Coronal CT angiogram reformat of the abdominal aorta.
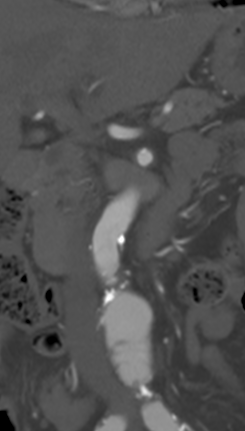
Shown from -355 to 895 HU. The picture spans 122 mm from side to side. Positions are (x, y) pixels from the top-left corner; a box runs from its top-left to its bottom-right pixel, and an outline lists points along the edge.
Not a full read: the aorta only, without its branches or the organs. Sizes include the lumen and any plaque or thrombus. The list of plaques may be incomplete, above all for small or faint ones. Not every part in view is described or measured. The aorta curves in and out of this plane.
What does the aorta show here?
Abdominal aorta outline (126, 191) (136, 191) (138, 199) (133, 216) (125, 230) (125, 241) (119, 240) (118, 237) (115, 238) (118, 245) (101, 232) (97, 232) (95, 228) (107, 206): single lumen, without aneurysm or stenosis, greatest width here about 14 mm. Wall calcification: (121, 239).
Abdominal aorta outline (95, 231) (124, 243) (119, 262) (130, 276) (129, 289) (150, 301) (149, 340) (156, 359) (150, 389) (168, 410) (141, 410) (138, 400) (117, 399) (120, 381) (97, 326) (103, 289) (88, 247): aneurysm, greatest width here about 26 mm. Contrast-filled lumen: outline (95, 232) (117, 244) (118, 267) (114, 273) (114, 282) (106, 282) (103, 277) (104, 271) (99, 272) (96, 267) (93, 253) (90, 250); outline (119, 287) (127, 293) (142, 298) (150, 308) (151, 320) (146, 336) (149, 341) (150, 379) (147, 382) (133, 382) (127, 385) (122, 380) (116, 363) (112, 359) (113, 350) (108, 346) (105, 326) (101, 324) (105, 306) (116, 297). Non-calcified wall material: outline (100, 326) (104, 327) (107, 347) (112, 350) (110, 359) (99, 340); outline (119, 266) (122, 267) (122, 272) (128, 273) (129, 276) (117, 287) (105, 287) (102, 290) (104, 295) (101, 297) (99, 291) (103, 289) (98, 285) (100, 278) (104, 278) (106, 283) (114, 283) (115, 273); outline (121, 381) (127, 386) (136, 384) (137, 392) (134, 400) (118, 399). Wall calcification: (108, 298); (121, 241); (144, 391).